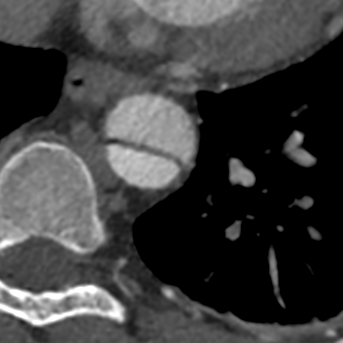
Axial CT angiography image of the chest.
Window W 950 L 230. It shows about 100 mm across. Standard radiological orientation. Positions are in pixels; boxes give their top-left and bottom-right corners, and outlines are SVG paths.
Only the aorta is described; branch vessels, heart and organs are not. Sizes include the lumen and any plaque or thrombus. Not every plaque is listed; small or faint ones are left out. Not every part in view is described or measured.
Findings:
Descending thoracic aorta outline M134 94H159L175 103L190 120L192 155L164 185L129 183L106 160L108 113L124 97Z: dissected, with a true and a false lumen, about 26 mm across. True lumen: outline M109 145L155 154L169 163L175 174L164 185L129 183L106 160Z, on the posterior side, near 430 HU. False lumen: outline M134 94L160 95L188 116L192 155L185 162L159 148L106 134L108 113L124 97Z, on the anterior side, about 350 HU.
IMPRESSION
Dissection of the descending thoracic aorta.